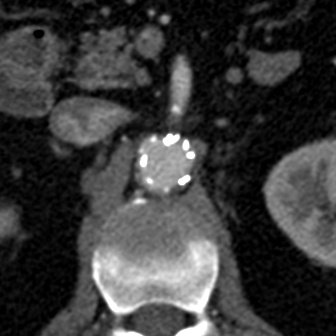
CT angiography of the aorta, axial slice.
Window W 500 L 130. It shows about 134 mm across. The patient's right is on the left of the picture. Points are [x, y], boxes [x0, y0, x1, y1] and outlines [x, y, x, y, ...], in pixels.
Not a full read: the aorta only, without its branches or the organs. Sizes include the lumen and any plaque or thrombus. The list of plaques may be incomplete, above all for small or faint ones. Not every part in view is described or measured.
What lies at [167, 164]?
Lumen of the aorta.
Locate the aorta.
Outline [148, 144, 162, 144, 165, 147, 178, 145, 186, 153, 189, 168, 172, 186, 152, 190, 145, 185, 143, 171, 150, 164, 145, 154].
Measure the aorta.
Measuring 20 by 17 mm.
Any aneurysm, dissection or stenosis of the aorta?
No aneurysm, dissection or stenosis.
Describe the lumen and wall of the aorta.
Lumen: about 200 HU. Bright stent struts ring the lumen.